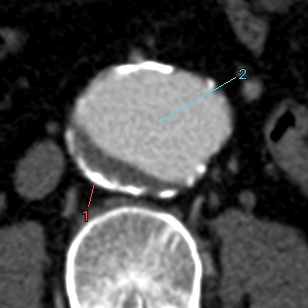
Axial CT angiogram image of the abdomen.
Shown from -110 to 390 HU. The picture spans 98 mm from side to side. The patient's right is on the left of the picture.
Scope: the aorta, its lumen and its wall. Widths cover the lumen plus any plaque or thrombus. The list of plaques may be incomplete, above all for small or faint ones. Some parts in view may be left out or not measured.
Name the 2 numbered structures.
1. Wall calcification in the abdominal aorta.
2. Contrast-filled lumen of the abdominal aorta.
Aneurysm of the abdominal aorta. Calcified and non-calcified wall material.